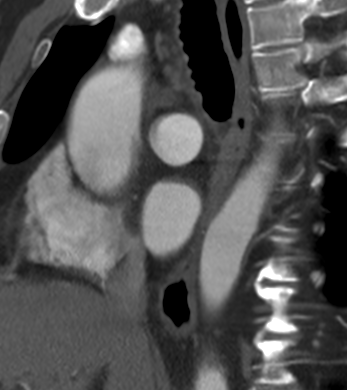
Oblique sagittal (candy-cane) CT angiogram reformat of the thoracic aorta.
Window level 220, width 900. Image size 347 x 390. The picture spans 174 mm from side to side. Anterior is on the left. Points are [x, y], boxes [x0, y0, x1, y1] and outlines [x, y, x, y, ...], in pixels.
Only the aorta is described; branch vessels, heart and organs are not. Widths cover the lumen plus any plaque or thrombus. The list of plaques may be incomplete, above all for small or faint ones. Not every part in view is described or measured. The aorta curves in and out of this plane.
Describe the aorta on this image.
Ascending aorta [71, 66, 140, 170]: single lumen, without aneurysm or stenosis, up to about 32 mm wide on this picture.
Descending thoracic aorta outline [263, 164, 269, 169, 261, 181, 264, 197, 245, 244, 249, 246, 245, 262, 220, 298, 212, 299, 203, 286, 204, 244, 212, 224, 233, 194, 248, 180, 251, 171]: not aneurysmal, dissected or narrowed, greatest width here about 21 mm. Non-calcified wall material: [244, 255], about 70 HU.